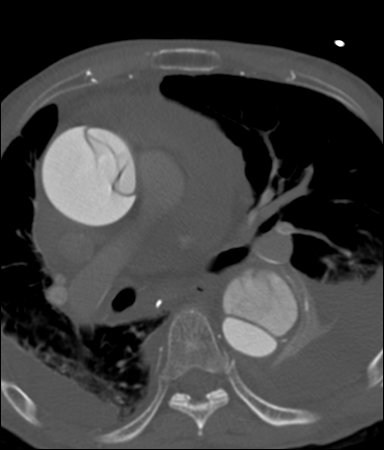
Axial CT angiogram image of the chest.
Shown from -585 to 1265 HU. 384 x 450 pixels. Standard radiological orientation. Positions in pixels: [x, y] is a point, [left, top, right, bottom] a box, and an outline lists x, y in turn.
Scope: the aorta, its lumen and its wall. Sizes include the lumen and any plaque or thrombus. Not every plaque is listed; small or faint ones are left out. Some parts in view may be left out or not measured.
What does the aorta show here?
Ascending aorta outline [80, 126, 104, 129, 115, 134, 128, 147, 132, 157, 135, 180, 134, 200, 122, 216, 107, 224, 84, 224, 69, 218, 53, 205, 42, 182, 42, 164, 50, 145, 63, 132]: dissection. True lumen: outline [91, 128, 104, 129, 115, 134, 128, 147, 134, 165, 135, 180, 134, 189, 128, 194, 117, 192, 116, 187, 106, 183, 98, 172, 93, 156, 95, 149, 90, 141], along the left anterior wall. False lumen: outline [80, 126, 84, 127, 84, 138, 93, 148, 93, 165, 107, 185, 107, 189, 127, 197, 134, 196, 128, 210, 118, 219, 107, 224, 84, 224, 69, 218, 53, 205, 42, 182, 42, 164, 50, 145, 63, 132], on the right posterior side, near 740 HU.
Descending thoracic aorta outline [248, 270, 274, 272, 285, 282, 296, 300, 296, 320, 276, 340, 275, 350, 262, 357, 251, 356, 237, 350, 225, 339, 222, 332, 222, 323, 225, 318, 222, 305, 225, 290, 235, 278]: dissected, with a true and a false lumen. True lumen: outline [226, 317, 237, 318, 256, 326, 259, 325, 261, 328, 265, 326, 277, 333, 275, 350, 267, 356, 256, 357, 234, 348, 225, 339, 222, 332, 222, 323], on the posterior side, about 710 HU. False lumen: outline [248, 270, 252, 271, 252, 276, 264, 270, 269, 273, 274, 272, 285, 282, 293, 294, 297, 307, 296, 320, 284, 333, 276, 332, 264, 324, 255, 323, 238, 315, 227, 314, 224, 311, 222, 305, 225, 290, 235, 278], on the anterior side, about 430 HU.
Stanford type A dissection, since it involves the ascending aorta.